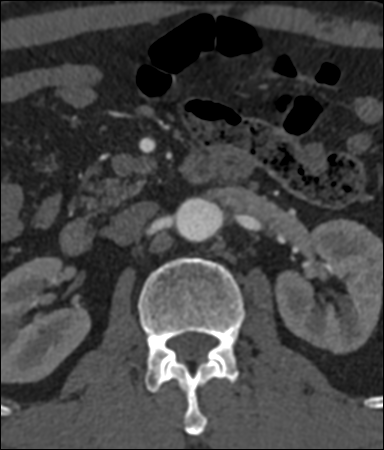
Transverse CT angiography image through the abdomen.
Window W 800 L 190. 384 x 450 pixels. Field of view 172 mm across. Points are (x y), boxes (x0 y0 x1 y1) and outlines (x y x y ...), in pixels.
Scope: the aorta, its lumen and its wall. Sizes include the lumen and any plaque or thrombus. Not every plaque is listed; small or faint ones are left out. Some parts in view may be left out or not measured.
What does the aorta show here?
Abdominal aorta: (176 200 221 239)
- finding: no aneurysm, dissection or stenosis
- size: diameter about 19 mm